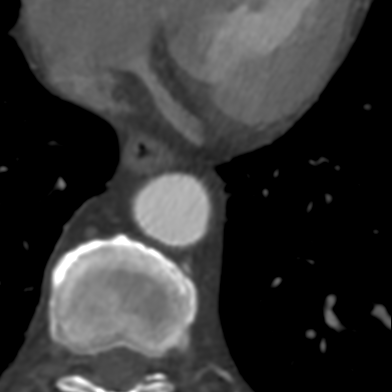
Axial CT angiography image of the chest.
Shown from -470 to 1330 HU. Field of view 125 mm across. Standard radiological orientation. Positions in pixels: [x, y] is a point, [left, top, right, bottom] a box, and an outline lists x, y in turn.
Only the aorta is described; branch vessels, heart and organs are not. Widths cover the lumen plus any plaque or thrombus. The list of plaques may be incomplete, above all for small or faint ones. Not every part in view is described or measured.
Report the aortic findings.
Descending thoracic aorta: [134, 174, 209, 247]
- finding: single lumen, without aneurysm or stenosis
- size: about 24 mm across